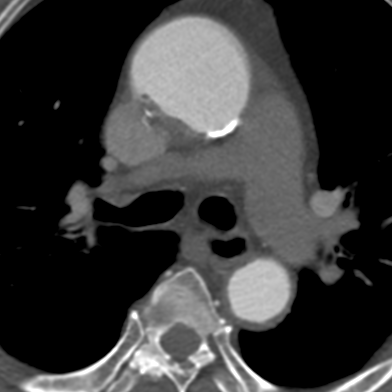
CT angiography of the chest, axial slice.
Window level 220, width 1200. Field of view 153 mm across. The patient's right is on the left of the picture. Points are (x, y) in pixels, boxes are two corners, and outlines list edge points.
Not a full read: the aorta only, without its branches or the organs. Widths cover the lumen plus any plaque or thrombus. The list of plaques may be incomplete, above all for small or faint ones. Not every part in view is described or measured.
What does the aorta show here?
Ascending aorta: (131, 17)-(249, 141)
- finding: aneurysmal dilatation
- size: measuring 50 by 46 mm
- contrast-filled lumen: near 460 HU
- non-calcified plaque or thrombus: outline (151, 101) (164, 115) (178, 118) (200, 137) (180, 138) (161, 131) (157, 128) (159, 119) (143, 105), on the right posterior side, near 80 HU
- wall calcification: (226, 130), along the left posterior wall
Descending thoracic aorta: (222, 254)-(295, 327)
- finding: not aneurysmal, dissected or narrowed
- size: about 28 mm across
- contrast-filled lumen: outline (255, 259) (276, 261) (286, 271) (290, 282) (290, 295) (285, 307) (262, 323) (236, 316) (227, 297) (227, 284) (234, 271), about 520 HU
- non-calcified plaque or thrombus: (243, 262), along the right anterior wall, near 70 HU